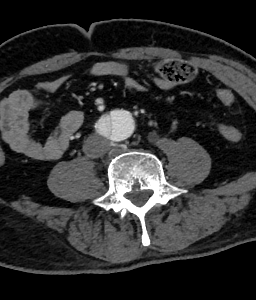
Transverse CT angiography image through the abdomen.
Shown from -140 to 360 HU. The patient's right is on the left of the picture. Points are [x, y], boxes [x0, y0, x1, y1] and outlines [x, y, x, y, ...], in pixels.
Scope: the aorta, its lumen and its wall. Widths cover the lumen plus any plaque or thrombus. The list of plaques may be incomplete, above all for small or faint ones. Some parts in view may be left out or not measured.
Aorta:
Abdominal aorta outline [121, 109, 128, 111, 131, 114, 134, 122, 134, 129, 129, 136, 115, 143, 111, 142, 108, 138, 97, 132, 94, 124, 102, 115, 113, 110]: dissected, with a true and a false lumen. True lumen: outline [105, 114, 108, 115, 107, 137, 97, 132, 95, 128, 97, 121, 102, 115], on the right side, near 220 HU. False lumen: outline [121, 109, 126, 112, 128, 111, 131, 114, 134, 122, 134, 129, 126, 138, 111, 142, 108, 138, 109, 113, 113, 110], along the left wall, about 240 HU.
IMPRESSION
Dissection of the abdominal aorta.